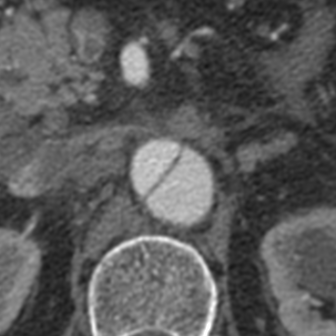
CT angiogram of the aorta, axial slice.
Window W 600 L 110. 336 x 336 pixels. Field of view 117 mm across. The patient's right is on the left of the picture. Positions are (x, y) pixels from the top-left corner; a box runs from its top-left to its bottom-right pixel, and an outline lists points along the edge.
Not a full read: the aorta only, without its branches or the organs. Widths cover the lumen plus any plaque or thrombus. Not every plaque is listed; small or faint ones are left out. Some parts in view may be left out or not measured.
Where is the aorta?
Outline (160, 137) (171, 137) (196, 151) (212, 172) (212, 203) (196, 223) (173, 225) (160, 221) (146, 209) (132, 185) (131, 162) (136, 150) (146, 141).
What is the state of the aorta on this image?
Dissection, with two lumens.
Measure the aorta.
33 x 26 mm.
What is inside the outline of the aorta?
True lumen: (150, 162), on the right anterior side. False lumen: (185, 192), on the left posterior side, near 230 HU.